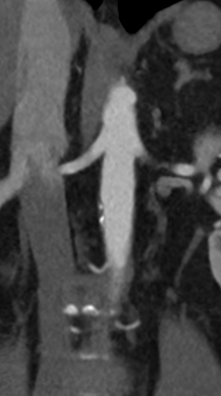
Coronal CT angiogram reformat of the abdominal aorta.
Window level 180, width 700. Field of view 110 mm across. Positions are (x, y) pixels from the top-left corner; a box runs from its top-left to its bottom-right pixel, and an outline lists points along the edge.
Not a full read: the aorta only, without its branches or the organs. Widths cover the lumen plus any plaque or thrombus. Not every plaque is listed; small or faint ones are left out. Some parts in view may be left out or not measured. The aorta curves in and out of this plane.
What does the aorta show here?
Aorta from the diaphragm to the abdominal part (98, 86)-(142, 271): not aneurysmal, dissected or narrowed, up to about 18 mm wide on this picture.